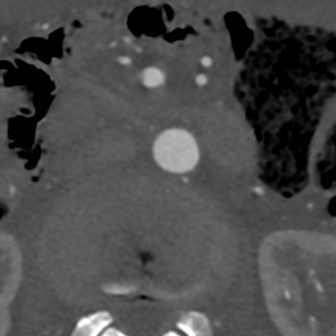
Transverse CT angiography image through the abdomen.
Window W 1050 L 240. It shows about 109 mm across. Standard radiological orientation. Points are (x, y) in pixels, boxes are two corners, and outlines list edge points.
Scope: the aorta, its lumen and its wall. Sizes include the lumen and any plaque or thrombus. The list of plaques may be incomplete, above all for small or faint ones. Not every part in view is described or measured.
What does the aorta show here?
Abdominal aorta: (156, 129)-(196, 172)
- finding: not aneurysmal, dissected or narrowed
- size: measuring 15 by 13 mm